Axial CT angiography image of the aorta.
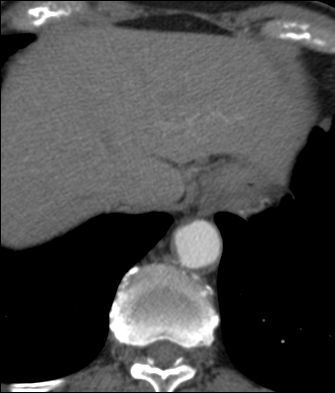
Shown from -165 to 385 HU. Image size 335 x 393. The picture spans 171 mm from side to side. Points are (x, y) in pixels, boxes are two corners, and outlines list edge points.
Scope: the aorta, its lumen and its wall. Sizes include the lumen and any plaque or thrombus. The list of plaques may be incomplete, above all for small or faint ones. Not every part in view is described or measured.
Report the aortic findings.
Aorta: (176, 221)-(219, 268)
- finding: single lumen, without aneurysm or stenosis
- size: 24 x 22 mm